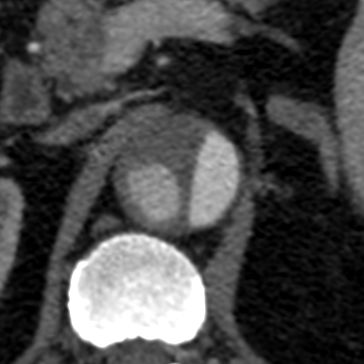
Axial CT angiogram image of the abdomen.
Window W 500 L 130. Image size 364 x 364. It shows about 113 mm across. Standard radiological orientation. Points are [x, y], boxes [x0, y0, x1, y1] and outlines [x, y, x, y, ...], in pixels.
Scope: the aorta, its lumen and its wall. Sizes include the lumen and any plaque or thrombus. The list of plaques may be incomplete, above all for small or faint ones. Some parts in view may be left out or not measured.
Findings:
Abdominal aorta [118, 117, 238, 230]: dissection, measuring 38 by 35 mm. True lumen: [210, 194], along the left wall, about 220 HU. False lumen: outline [153, 164, 164, 166, 169, 171, 165, 178, 172, 179, 177, 188, 177, 211, 166, 219, 151, 219, 138, 202, 140, 193, 131, 190, 129, 173], on the right posterior side, about 160 HU. Non-calcified plaque or thrombus: [172, 142], along the right anterior wall.
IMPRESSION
Dissection of the abdominal aorta.